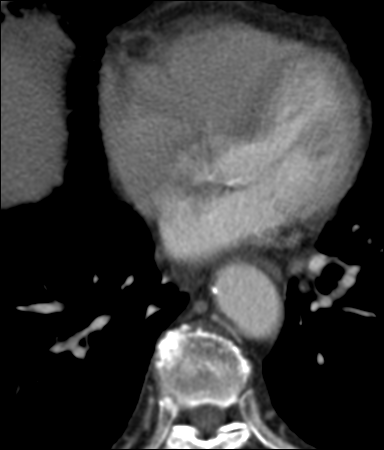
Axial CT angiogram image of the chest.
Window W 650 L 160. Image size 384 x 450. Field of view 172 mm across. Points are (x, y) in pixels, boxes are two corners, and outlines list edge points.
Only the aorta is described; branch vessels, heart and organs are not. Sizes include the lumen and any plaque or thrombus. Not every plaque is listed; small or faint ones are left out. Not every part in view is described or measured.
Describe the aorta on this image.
Descending thoracic aorta (212, 263)-(279, 336): single lumen, without aneurysm or stenosis, short axis about 26 mm (oblique cut). Calcified plaque: (215, 290), on the right side.